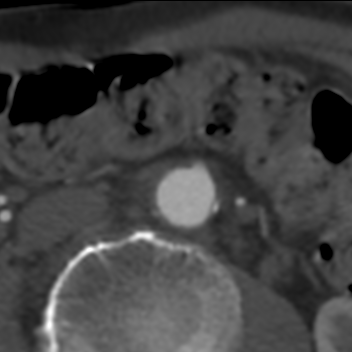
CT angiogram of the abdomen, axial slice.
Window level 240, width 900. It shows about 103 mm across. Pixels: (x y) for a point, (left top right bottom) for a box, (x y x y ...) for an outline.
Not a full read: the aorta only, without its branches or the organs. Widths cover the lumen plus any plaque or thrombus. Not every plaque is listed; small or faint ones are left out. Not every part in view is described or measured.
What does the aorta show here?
Abdominal aorta (155 168 218 227): single lumen, without aneurysm or stenosis, measuring 19 by 18 mm. Patent lumen: about 360 HU.